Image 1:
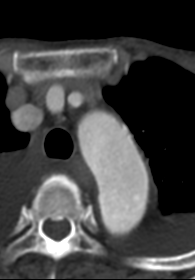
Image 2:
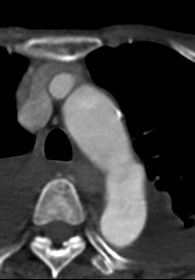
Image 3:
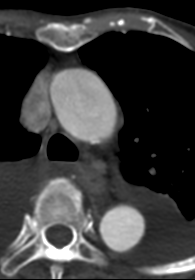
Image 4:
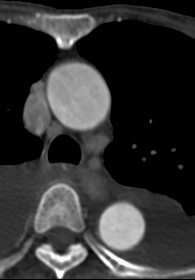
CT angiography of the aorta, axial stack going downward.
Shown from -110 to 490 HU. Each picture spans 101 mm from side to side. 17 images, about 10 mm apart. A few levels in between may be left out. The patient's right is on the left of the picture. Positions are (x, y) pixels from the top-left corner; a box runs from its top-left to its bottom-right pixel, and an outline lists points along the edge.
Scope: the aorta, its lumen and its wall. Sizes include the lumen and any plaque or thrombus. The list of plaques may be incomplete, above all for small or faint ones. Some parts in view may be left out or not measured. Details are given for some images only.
Image 4. Ascending aorta (46, 62)-(109, 129): not aneurysmal, dissected or narrowed, diameter about 34 mm. Descending thoracic aorta (99, 202)-(144, 249): not aneurysmal, dissected or narrowed, diameter about 24 mm.
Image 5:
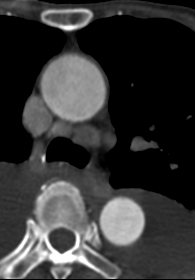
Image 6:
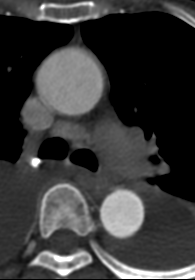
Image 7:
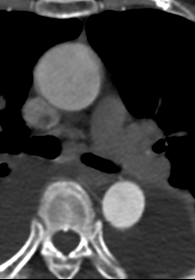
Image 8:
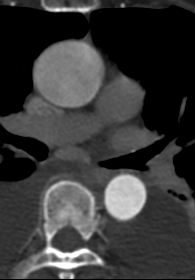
Image 5. Ascending aorta (41, 55)-(105, 121): single lumen, without aneurysm or stenosis, about 34 mm across. Descending thoracic aorta (99, 197)-(144, 244): no aneurysm, dissection or stenosis, diameter about 24 mm.
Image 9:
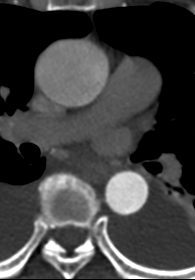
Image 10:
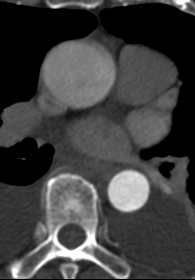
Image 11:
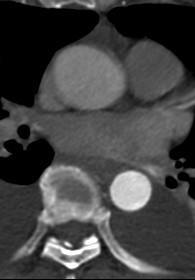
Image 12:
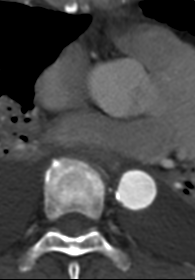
Image 12. Proximal ascending aorta (94, 76): no dissection or stenosis seen. Descending thoracic aorta (115, 171)-(155, 208): no aneurysm, dissection or stenosis, about 20 mm across. Calcified plaque: (118, 196), along the right wall.
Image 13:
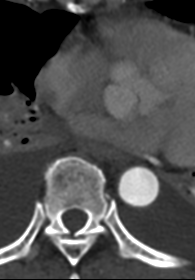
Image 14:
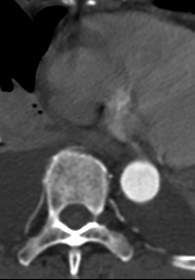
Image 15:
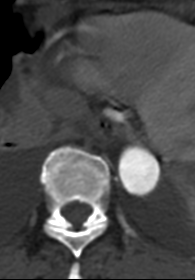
Image 13. Descending thoracic aorta (120, 167)-(156, 205): not aneurysmal, dissected or narrowed, measuring 20 by 19 mm.
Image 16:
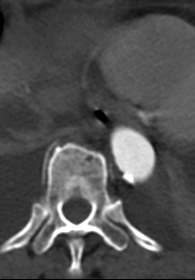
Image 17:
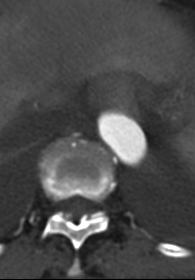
Image 16. Aorta (112, 129)-(154, 181): not aneurysmal, dissected or narrowed, short axis about 20 mm (oblique cut). Calcified plaque: (126, 176), along the posterior wall.
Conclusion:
Borderline calibre of the ascending aorta, seen on image 9. No dissection or stenosis on these images. Atherosclerosis, with aortic wall calcification.